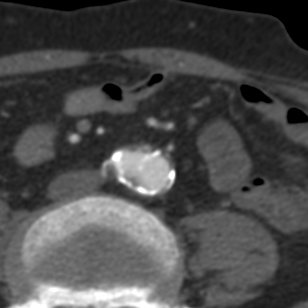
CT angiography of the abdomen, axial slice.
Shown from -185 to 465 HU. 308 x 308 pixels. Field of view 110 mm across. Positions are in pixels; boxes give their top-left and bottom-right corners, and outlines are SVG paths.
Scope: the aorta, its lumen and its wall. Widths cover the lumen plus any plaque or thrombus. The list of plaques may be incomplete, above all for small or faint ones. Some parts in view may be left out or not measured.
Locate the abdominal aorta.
x1=109 y1=143 x2=174 y2=197.
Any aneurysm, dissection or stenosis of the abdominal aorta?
No aneurysm, dissection or stenosis.
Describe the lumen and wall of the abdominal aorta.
Lumen: near 290 HU. Calcified plaque: (x=116, y=156), on the right side; (x=122, y=179), on the right posterior side; (x=141, y=190), on the posterior side; (x=155, y=154), on the anterior side; (x=172, y=175), along the left wall.
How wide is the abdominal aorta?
About 18 mm wide, cut at a slant.